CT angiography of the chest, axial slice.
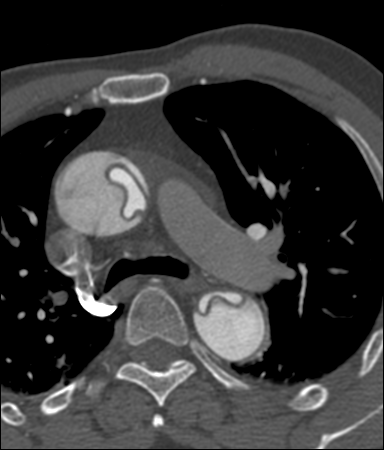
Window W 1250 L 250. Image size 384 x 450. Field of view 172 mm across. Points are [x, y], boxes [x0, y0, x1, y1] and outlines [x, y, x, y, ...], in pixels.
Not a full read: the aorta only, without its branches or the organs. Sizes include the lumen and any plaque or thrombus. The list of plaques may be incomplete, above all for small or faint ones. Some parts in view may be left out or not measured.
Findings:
Ascending aorta [56, 152, 147, 236]: dissection, diameter about 40 mm. True lumen: [134, 194], on the left side. False lumen: [87, 200]; [139, 175], on the left anterior side.
Descending aorta [194, 291, 266, 360]: dissected, with a true and a false lumen, measuring 35 by 29 mm. True lumen: outline [210, 291, 241, 293, 242, 305, 230, 305, 222, 296, 213, 296, 207, 302, 206, 311, 198, 312, 201, 297], along the anterior wall, about 570 HU. False lumen: [234, 332], about 550 HU.
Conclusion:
Dissection of the ascending aorta and descending aorta. Stanford type A dissection, since it involves the ascending aorta.